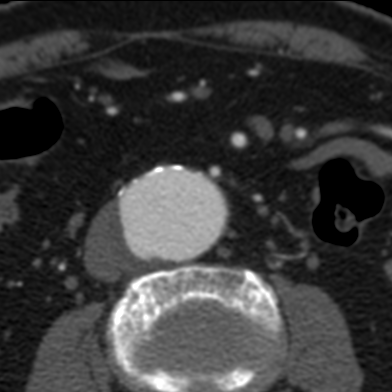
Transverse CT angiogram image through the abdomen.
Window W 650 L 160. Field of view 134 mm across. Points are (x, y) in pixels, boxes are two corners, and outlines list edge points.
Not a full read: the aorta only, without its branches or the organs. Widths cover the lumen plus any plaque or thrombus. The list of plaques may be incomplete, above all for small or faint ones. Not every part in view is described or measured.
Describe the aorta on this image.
[{"segment": "abdominal aorta", "location": "(120, 164)-(224, 259)", "finding": "aneurysmal dilatation", "size": "diameter about 35 mm", "lumen": "near 270 HU", "calcified plaque": "(159, 169), along the anterior wall"}]